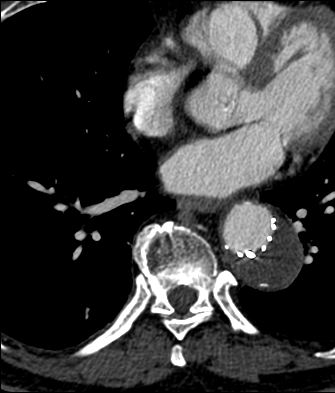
Transverse CT angiography image through the chest.
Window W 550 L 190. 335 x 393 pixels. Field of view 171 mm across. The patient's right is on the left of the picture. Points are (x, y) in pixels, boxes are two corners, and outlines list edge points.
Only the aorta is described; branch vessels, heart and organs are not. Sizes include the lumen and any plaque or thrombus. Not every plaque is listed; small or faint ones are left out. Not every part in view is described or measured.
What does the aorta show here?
[{"segment": "descending aorta", "location": "(220, 203)-(300, 290)", "finding": "dissection", "size": "measuring 49 by 38 mm", "true lumen": "(247, 224), on the right anterior side", "non-calcified plaque or thrombus": "outline (269, 207) (289, 218) (299, 241) (294, 247) (300, 249) (299, 269) (294, 278) (279, 289) (271, 290) (266, 289) (266, 283) (259, 282) (255, 287) (242, 278) (224, 253) (228, 249) (237, 257) (239, 254) (252, 255) (259, 248) (267, 247) (272, 232) (276, 230) (276, 221), on the left posterior side, near 40 HU"}]